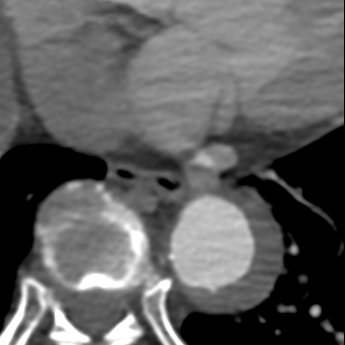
Transverse CT angiogram image through the chest.
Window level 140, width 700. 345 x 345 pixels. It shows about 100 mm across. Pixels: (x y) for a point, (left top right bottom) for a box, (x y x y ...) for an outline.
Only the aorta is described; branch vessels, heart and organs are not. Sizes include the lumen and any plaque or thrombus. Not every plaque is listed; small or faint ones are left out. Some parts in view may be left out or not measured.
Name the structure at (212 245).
Patent lumen of the descending thoracic aorta.
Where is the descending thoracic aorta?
Outline (217 191 235 191 261 203 275 220 282 238 282 256 268 289 252 303 233 310 214 310 189 299 179 289 168 264 168 245 177 219 193 201).
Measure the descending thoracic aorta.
Diameter about 34 mm.
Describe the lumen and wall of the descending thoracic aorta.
Patent lumen: outline (203 196 233 205 243 215 252 238 252 257 245 273 215 289 187 285 169 258 172 234 182 212), on the right anterior side, 55% of the cross-section. Wall thickening: outline (217 191 235 191 261 203 275 220 282 238 282 256 268 289 252 303 233 310 200 305 178 285 183 282 215 290 245 274 251 263 253 238 248 222 233 204 216 197), on the left posterior side, about 50 HU.
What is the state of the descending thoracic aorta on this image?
Non-enhancing wall thickening beside the lumen.